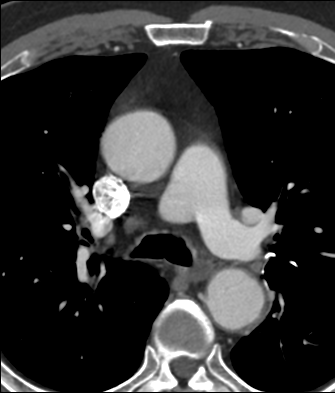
Axial CT angiography image of the chest.
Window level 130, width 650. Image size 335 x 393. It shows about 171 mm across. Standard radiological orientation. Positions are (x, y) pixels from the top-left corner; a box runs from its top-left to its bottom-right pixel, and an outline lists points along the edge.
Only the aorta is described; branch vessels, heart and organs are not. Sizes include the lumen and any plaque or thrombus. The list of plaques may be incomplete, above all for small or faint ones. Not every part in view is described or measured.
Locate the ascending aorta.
Outline (135, 111) (152, 111) (160, 115) (168, 123) (175, 141) (173, 158) (168, 167) (159, 177) (151, 181) (134, 181) (122, 177) (109, 167) (102, 152) (103, 134) (109, 126) (123, 115).
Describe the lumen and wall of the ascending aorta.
Patent lumen: near 260 HU.
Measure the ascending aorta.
About 37 mm across.
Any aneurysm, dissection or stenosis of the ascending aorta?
Borderline in width, below aneurysm size; no dissection or stenosis.
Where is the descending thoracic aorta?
Outline (224, 269) (244, 271) (257, 282) (264, 295) (264, 302) (258, 316) (240, 328) (222, 326) (214, 319) (208, 307) (207, 287) (212, 278).
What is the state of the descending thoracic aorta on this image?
No aneurysm, dissection or stenosis.
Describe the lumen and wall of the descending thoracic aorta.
Patent lumen: near 250 HU.
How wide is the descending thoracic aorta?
About 30 mm across.